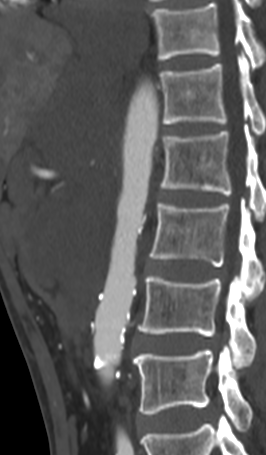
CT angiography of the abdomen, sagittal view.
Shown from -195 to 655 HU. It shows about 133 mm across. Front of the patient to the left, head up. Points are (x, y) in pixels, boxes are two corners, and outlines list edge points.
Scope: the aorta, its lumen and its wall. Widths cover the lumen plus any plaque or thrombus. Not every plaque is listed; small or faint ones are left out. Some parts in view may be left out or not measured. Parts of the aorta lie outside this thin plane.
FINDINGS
Abdominal aorta outline (141, 86) (151, 86) (158, 110) (142, 210) (146, 219) (136, 242) (136, 290) (115, 370) (121, 379) (119, 388) (100, 393) (93, 373) (90, 325) (109, 272) (123, 190) (127, 117): no aneurysm, dissection or stenosis, only partly in this plane. Non-calcified wall material: (107, 388), about 60 HU. Wall calcification: (97, 363); (101, 296); (117, 374); (122, 339); (123, 330); (128, 316).
Conclusion:
No aneurysm, dissection or stenosis here. Atherosclerosis, with calcified and non-calcified wall material.